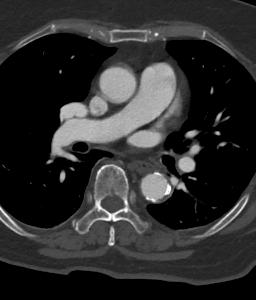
CT angiography of the chest, axial slice.
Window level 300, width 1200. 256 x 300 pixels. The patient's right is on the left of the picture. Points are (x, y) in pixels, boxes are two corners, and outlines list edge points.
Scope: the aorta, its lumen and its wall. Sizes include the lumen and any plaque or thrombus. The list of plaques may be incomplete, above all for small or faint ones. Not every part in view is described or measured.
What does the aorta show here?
Proximal ascending aorta (100, 68)-(135, 101): not aneurysmal, dissected or narrowed. Lumen: near 500 HU.
Descending aorta (141, 171)-(171, 202): no aneurysm, dissection or stenosis. Lumen: outline (151, 174) (158, 176) (161, 175) (166, 180) (161, 197) (153, 198) (143, 193) (141, 187) (143, 179), near 500 HU. Non-calcified plaque or thrombus: (164, 198), on the left posterior side; (168, 181), on the left anterior side. Wall calcification: (153, 200), along the posterior wall; (157, 174), along the anterior wall; (169, 188), along the left wall.